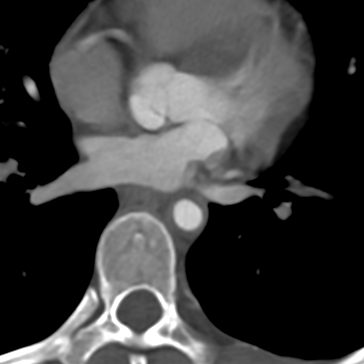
Transverse CT angiography image through the chest.
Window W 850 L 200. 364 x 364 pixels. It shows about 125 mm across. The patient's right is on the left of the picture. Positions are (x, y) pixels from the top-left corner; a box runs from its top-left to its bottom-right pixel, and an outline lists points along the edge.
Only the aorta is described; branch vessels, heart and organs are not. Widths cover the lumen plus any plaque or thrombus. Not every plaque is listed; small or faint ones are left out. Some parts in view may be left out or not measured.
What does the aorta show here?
Descending thoracic aorta (173, 201)-(202, 227): single lumen, without aneurysm or stenosis, 11 x 9 mm.